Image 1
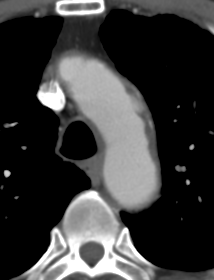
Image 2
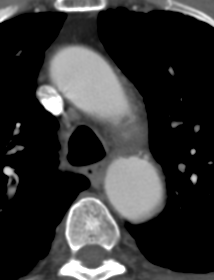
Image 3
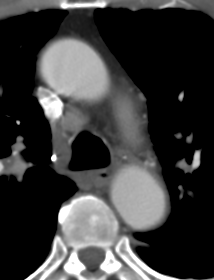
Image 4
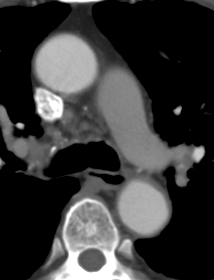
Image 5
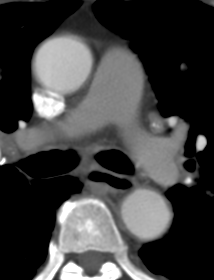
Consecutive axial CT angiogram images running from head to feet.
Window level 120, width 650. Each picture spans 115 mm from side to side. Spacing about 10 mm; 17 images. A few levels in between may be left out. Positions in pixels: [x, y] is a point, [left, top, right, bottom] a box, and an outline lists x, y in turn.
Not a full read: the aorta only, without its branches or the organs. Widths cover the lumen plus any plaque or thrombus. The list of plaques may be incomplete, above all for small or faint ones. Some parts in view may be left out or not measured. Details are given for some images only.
Image 2. Ascending aorta outline [68, 47, 82, 47, 93, 52, 111, 69, 126, 100, 127, 111, 124, 114, 113, 119, 110, 116, 100, 116, 85, 111, 75, 105, 57, 87, 51, 76, 51, 61, 61, 50]: single lumen, without aneurysm or stenosis, seen along its length, about 28 mm in width. Descending thoracic aorta outline [129, 157, 144, 159, 155, 170, 159, 184, 157, 203, 146, 214, 137, 218, 128, 218, 123, 215, 110, 201, 105, 187, 110, 165, 117, 159]: no aneurysm, dissection or stenosis, short axis about 29 mm (oblique cut).
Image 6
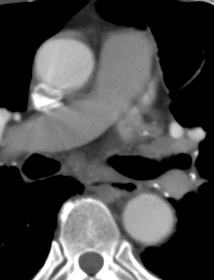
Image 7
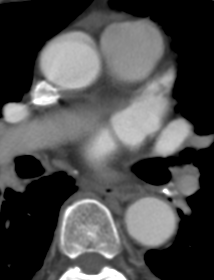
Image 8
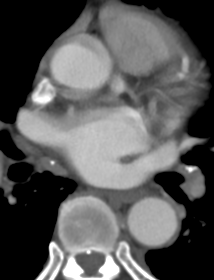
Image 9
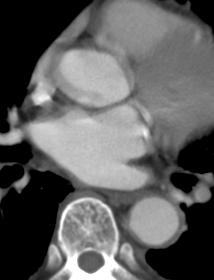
Image 9. Proximal ascending aorta outline [71, 50, 103, 52, 114, 57, 126, 79, 128, 93, 122, 99, 102, 106, 77, 101, 65, 90, 65, 84, 60, 79, 59, 71, 62, 57]: not aneurysmal, dissected or narrowed, short axis about 29 mm (oblique cut). Descending thoracic aorta outline [152, 198, 161, 199, 168, 203, 176, 212, 177, 217, 177, 228, 166, 240, 158, 244, 144, 241, 131, 228, 134, 207, 144, 199]: not aneurysmal, dissected or narrowed, measuring 26 by 24 mm.
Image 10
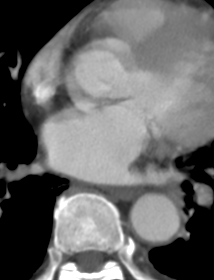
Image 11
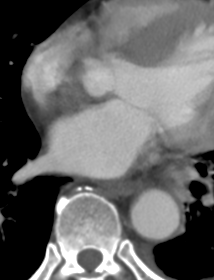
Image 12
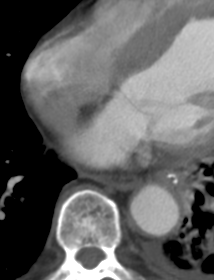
Image 11. Descending thoracic aorta outline [149, 192, 165, 193, 173, 200, 177, 208, 178, 223, 169, 234, 162, 238, 144, 235, 133, 224, 132, 211, 139, 199]: single lumen, without aneurysm or stenosis, diameter about 25 mm.
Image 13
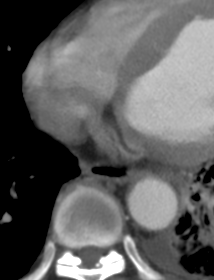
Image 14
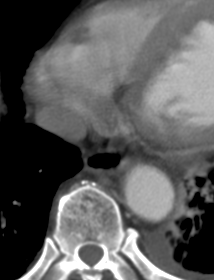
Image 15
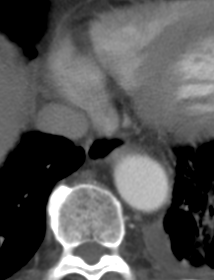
Image 15. Aorta outline [128, 156, 146, 157, 157, 163, 163, 170, 166, 176, 167, 193, 164, 201, 156, 208, 137, 208, 122, 197, 117, 187, 116, 169, 118, 164]: no aneurysm, dissection or stenosis, short axis about 26 mm (oblique cut).
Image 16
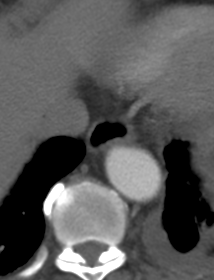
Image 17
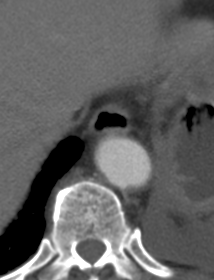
Image 17. Aorta outline [109, 139, 127, 139, 143, 149, 150, 169, 147, 177, 140, 184, 119, 186, 113, 183, 102, 171, 98, 164, 98, 153, 100, 147]: not aneurysmal, dissected or narrowed, about 24 mm wide, cut at a slant.
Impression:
In the parts described, no aneurysm, dissection or stenosis on these images. Non-calcified plaque or thrombus.